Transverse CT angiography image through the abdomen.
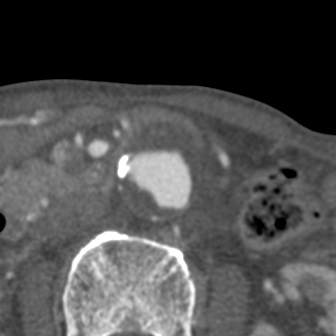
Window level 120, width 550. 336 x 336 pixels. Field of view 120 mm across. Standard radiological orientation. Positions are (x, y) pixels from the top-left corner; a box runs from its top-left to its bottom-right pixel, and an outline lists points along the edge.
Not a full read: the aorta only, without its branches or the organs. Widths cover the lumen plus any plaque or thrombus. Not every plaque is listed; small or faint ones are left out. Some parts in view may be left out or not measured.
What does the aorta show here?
[{"segment": "abdominal aorta", "location": "(108, 116)-(215, 223)", "finding": "aneurysm", "size": "measuring 38 by 38 mm", "contrast-filled lumen": "outline (143, 152) (176, 152) (186, 165) (190, 190) (182, 208) (160, 206) (152, 192) (131, 177) (131, 162)", "non-calcified wall material": "(162, 135), around most of the circumference", "calcified plaque": "(122, 171), along the right wall"}]